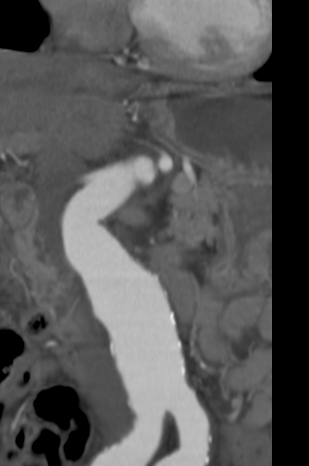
CT angiography of the abdomen, coronal view.
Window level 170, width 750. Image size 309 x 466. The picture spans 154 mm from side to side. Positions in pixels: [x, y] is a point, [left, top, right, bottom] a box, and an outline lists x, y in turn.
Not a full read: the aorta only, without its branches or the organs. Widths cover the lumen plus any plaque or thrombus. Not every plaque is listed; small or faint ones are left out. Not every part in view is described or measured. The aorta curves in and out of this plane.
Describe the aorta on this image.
Abdominal aorta outline [138, 157, 148, 159, 146, 183, 136, 181, 134, 189, 126, 199, 114, 211, 99, 220, 98, 223, 102, 226, 89, 228, 88, 231, 80, 233, 72, 233, 71, 236, 63, 238, 61, 222, 65, 207, 76, 192, 84, 187, 84, 179, 99, 169, 117, 163, 134, 161]: no aneurysm, dissection or stenosis, greatest width here about 21 mm.
Abdominal aorta outline [97, 227, 104, 227, 135, 262, 158, 274, 176, 323, 185, 381, 194, 389, 205, 413, 134, 413, 130, 408, 123, 379, 111, 356, 110, 335, 96, 318, 84, 282, 64, 251, 64, 237]: aneurysmal, greatest width here about 35 mm. Wall calcification: [171, 316]; [183, 370].